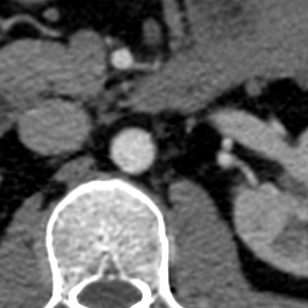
CT angiogram of the abdomen, axial slice.
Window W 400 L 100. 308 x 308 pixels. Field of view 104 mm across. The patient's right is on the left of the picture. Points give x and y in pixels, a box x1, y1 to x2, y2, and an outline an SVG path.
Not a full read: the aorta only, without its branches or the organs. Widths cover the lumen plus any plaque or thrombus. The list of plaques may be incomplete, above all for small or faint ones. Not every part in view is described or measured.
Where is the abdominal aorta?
x1=112 y1=131 x2=152 y2=172.
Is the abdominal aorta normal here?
Normal.
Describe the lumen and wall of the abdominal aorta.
Contrast-filled lumen: about 210 HU.
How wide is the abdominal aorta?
Measuring 14 by 14 mm.